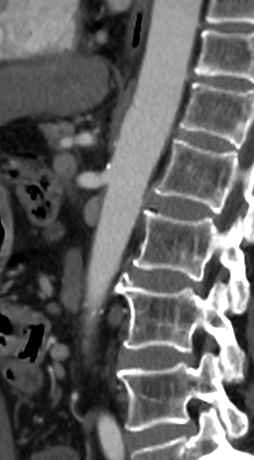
Sagittal CT angiography reformat of the abdominal aorta.
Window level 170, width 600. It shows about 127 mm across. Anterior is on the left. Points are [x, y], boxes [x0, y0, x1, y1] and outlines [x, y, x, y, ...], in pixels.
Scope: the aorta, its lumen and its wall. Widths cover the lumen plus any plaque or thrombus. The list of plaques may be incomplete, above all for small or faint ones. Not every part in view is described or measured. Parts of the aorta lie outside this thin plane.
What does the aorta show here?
Aorta from the descending thoracic part to the abdominal part outline [156, 0, 198, 0, 199, 10, 175, 112, 146, 178, 138, 211, 103, 294, 94, 307, 87, 307, 94, 244, 109, 190, 109, 171, 105, 166, 114, 158, 117, 150, 114, 144, 127, 113, 135, 104]: no aneurysm, dissection or stenosis, greatest width here about 22 mm. Wall calcification: [108, 166].